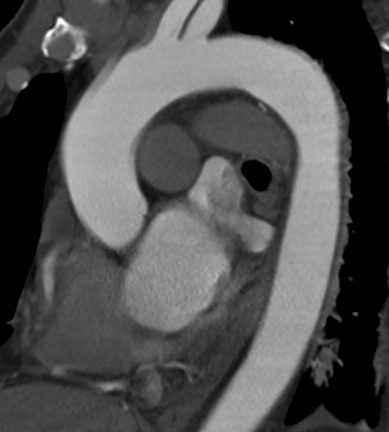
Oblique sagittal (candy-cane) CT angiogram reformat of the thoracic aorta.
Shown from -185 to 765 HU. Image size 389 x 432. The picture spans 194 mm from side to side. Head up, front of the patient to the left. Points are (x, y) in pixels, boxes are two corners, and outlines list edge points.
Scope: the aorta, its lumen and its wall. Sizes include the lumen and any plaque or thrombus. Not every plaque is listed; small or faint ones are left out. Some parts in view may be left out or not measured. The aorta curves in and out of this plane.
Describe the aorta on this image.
Aorta from the ascending part to the descending thoracic part (64, 31)-(349, 431): single lumen, without dissection or stenosis; this cut does not show the true width, up to about 33 mm wide on this picture. Non-calcified plaque or thrombus: (342, 154), about 100 HU.